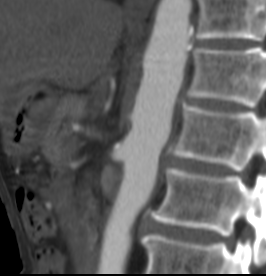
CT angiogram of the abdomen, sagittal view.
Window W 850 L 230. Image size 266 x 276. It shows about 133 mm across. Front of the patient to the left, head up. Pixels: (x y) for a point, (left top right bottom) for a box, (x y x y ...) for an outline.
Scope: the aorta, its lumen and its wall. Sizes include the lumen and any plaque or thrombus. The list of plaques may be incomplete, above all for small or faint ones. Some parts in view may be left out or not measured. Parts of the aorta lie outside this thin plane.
Findings:
Aorta from the descending thoracic part to the abdominal part outline (163 0 190 3 192 47 174 100 183 107 159 151 159 184 135 223 135 249 125 273 91 273 101 219 121 187 118 154 133 124 121 122 121 111 136 104 141 61): no aneurysm, dissection or stenosis, only partly in this plane. Non-calcified wall material: outline (109 210 111 215 103 234 98 271 92 273 92 261 96 254 101 219); outline (127 106 132 107 132 112 131 114 127 112 124 117 129 118 130 121 122 122 121 111); outline (144 205 146 209 134 224 135 249 131 251 130 260 124 268 126 254 130 247 129 230 137 213).
IMPRESSION
No aneurysm, dissection or stenosis here. Atherosclerosis, with non-calcified plaque or thrombus.